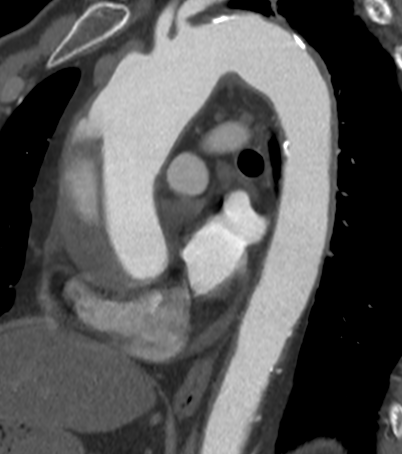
CT angiography, oblique sagittal view along the aortic arch.
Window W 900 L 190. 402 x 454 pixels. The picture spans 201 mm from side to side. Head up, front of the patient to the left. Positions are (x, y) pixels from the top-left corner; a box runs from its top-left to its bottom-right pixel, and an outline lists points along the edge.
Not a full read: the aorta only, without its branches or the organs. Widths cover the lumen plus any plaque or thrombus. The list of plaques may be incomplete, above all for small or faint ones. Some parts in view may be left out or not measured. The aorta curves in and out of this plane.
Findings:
Ascending aorta outline (155, 44) (186, 67) (204, 97) (154, 175) (153, 206) (167, 254) (142, 256) (137, 283) (73, 278) (60, 219) (63, 199) (78, 197) (64, 177) (101, 151) (75, 148) (74, 127) (127, 54) (150, 54): part of a dissection that this cut does not show well, greatest width here about 44 mm. True lumen: (145, 107). False lumen: outline (85, 159) (88, 164) (93, 165) (90, 170) (93, 172) (95, 185) (93, 192) (95, 202) (92, 204) (96, 215) (93, 219) (83, 216) (82, 212) (76, 209) (78, 205) (76, 199) (79, 197) (72, 190) (70, 185) (72, 182) (69, 180) (72, 169), about 250 HU. Non-calcified plaque or thrombus: outline (64, 199) (75, 199) (75, 210) (87, 221) (96, 219) (94, 205) (97, 199) (105, 202) (108, 225) (105, 232) (116, 256) (141, 258) (137, 283) (91, 283) (73, 277) (69, 266) (72, 262) (66, 260) (63, 251) (64, 224) (61, 219).
Aorta from the arch to the descending thoracic part outline (224, 14) (256, 14) (296, 34) (316, 65) (329, 101) (328, 209) (319, 273) (289, 343) (270, 369) (243, 445) (238, 453) (202, 453) (277, 227) (286, 164) (286, 133) (265, 93) (226, 71) (205, 101) (187, 67) (155, 43) (155, 33) (166, 25) (171, 39) (181, 20) (200, 27): no aneurysm, dissection or stenosis, greatest width here about 32 mm. Calcified plaque: (218, 20); (285, 145); (300, 43).
IMPRESSION
Dissection of the ascending aorta is only partly shown here. On the whole scan this is Stanford type A; other images show the ascending aorta better. Calcified plaque.